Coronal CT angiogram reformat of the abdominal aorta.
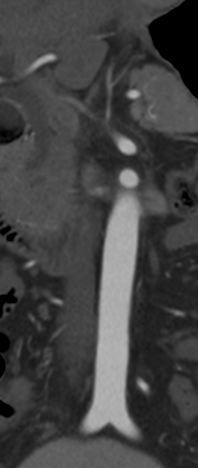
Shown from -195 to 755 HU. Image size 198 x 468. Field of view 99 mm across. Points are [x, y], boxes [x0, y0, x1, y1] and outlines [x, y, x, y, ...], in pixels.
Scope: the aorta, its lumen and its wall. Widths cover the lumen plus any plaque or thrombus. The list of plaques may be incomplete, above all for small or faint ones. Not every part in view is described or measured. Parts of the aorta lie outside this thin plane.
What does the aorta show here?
Abdominal aorta outline [118, 200, 137, 203, 140, 211, 137, 216, 137, 241, 127, 318, 127, 362, 123, 393, 127, 414, 135, 428, 117, 429, 114, 424, 108, 422, 98, 429, 85, 429, 83, 424, 92, 407, 95, 394, 104, 243, 108, 222]: no aneurysm, dissection or stenosis, up to about 16 mm wide on this picture.